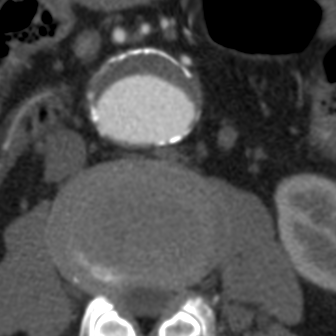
CT angiogram of the abdomen, axial slice.
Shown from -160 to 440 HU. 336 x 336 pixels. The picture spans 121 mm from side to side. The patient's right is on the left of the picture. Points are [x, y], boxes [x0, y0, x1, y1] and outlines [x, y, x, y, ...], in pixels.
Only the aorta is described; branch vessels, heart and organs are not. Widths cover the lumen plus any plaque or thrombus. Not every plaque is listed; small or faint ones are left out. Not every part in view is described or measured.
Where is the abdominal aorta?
[89, 49, 200, 151].
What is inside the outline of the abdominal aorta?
Contrast-filled lumen: outline [144, 75, 157, 77, 177, 88, 193, 106, 193, 116, 183, 136, 175, 134, 168, 141, 155, 143, 128, 141, 112, 136, 108, 130, 99, 130, 102, 120, 95, 111, 104, 93, 118, 81], about 270 HU. Non-calcified wall material: outline [119, 139, 153, 142, 157, 149, 129, 151, 117, 144], on the posterior side; outline [156, 56, 163, 57, 185, 73, 198, 90, 196, 106, 183, 91, 149, 74, 118, 80, 97, 103, 89, 101, 89, 89, 96, 88, 104, 78, 100, 71, 102, 67, 114, 68, 122, 62], on the anterior side. Calcified plaque: [174, 139], on the left posterior side.
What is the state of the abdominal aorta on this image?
Aneurysmal.
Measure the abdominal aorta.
40 x 37 mm.